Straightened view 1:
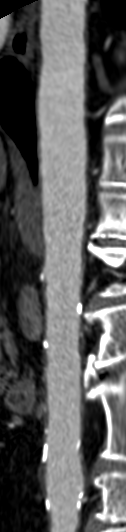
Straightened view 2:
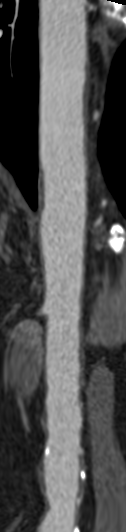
Straightened (curved planar) CT angiogram reformats of the aorta in two planes at right angles.
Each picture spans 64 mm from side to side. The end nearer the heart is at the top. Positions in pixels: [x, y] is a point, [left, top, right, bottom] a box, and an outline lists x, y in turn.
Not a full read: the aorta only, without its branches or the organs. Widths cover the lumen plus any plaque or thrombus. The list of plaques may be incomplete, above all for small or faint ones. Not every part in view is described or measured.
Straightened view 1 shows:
Aorta from the descending thoracic part to the abdominal part: [37, 0, 88, 531]
- finding: no aneurysm, dissection or stenosis
- size: up to about 24 mm wide on this picture
- non-calcified plaque or thrombus: outline [42, 460, 45, 462, 44, 491, 40, 489, 41, 480, 37, 475], near 30 HU
- calcified plaque: [45, 344]; [45, 451]; [47, 504]; [78, 444]; [78, 504]; [79, 308]
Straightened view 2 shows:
Aorta from the descending thoracic part to the abdominal part: [39, 0, 88, 531]
- finding: single lumen, without aneurysm or stenosis
- size: greatest width here about 24 mm
- non-calcified plaque or thrombus: [82, 483]
- calcified plaque: [47, 451]; [76, 531]; [82, 474]
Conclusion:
No aneurysm, dissection or stenosis here. Atherosclerosis, with calcified plaque and non-calcified plaque or thrombus.